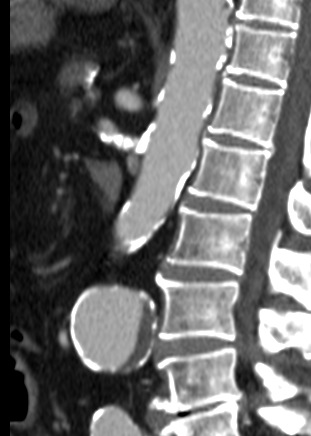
Sagittal CT angiogram reformat of the abdominal aorta.
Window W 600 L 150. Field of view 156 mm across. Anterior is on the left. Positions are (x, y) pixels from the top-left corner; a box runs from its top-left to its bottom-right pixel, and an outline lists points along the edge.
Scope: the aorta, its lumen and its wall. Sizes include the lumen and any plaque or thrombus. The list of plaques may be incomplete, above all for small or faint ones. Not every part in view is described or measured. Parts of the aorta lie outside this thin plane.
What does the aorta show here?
Aorta from the descending thoracic part to the abdominal part outline (178, 0) (233, 0) (232, 15) (227, 21) (232, 24) (232, 45) (228, 46) (226, 58) (216, 71) (210, 113) (197, 136) (196, 165) (161, 225) (138, 248) (122, 250) (115, 245) (119, 243) (118, 216) (139, 180) (144, 158) (143, 134) (158, 115) (155, 102) (171, 68): no aneurysm, dissection or stenosis, up to about 28 mm wide on this picture. Calcified plaque: (141, 241); (143, 145); (161, 96); (181, 183); (208, 109); (228, 42).
Abdominal aorta (71, 284)-(157, 375): aneurysm, up to about 42 mm wide on this picture. Contrast-filled lumen: outline (103, 286) (113, 286) (115, 291) (117, 288) (135, 291) (138, 298) (144, 300) (134, 348) (127, 360) (115, 370) (112, 368) (104, 370) (98, 358) (91, 358) (87, 354) (87, 349) (76, 330) (79, 306) (87, 296). Non-calcified wall material: outline (144, 302) (155, 314) (151, 325) (155, 331) (154, 338) (149, 341) (151, 347) (145, 355) (137, 359) (131, 370) (124, 370) (115, 375) (116, 369) (128, 360) (135, 348). Calcified plaque: (91, 365); (141, 362); (152, 305).